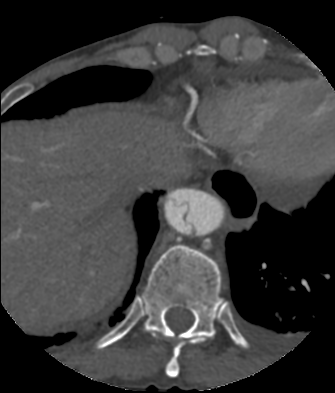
Axial CT angiography image of the aorta.
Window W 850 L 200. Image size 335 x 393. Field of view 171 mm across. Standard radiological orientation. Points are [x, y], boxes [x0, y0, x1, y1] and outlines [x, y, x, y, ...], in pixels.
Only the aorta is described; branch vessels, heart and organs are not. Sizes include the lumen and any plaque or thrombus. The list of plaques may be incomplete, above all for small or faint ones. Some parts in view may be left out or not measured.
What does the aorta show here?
Aorta: [165, 189, 222, 233]
- finding: dissected, with a true and a false lumen
- size: about 23 mm wide, cut at a slant
- true lumen: outline [170, 194, 178, 204, 183, 200, 189, 201, 188, 208, 182, 215, 182, 219, 189, 222, 191, 228, 189, 232, 178, 231, 166, 217, 165, 203], on the right side
- false lumen: outline [191, 189, 210, 195, 222, 207, 220, 222, 205, 233, 198, 233, 194, 225, 191, 225, 187, 219, 190, 201, 183, 199, 178, 203, 173, 196, 178, 190, 188, 191], on the left side, about 340 HU